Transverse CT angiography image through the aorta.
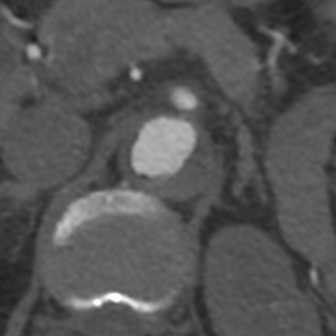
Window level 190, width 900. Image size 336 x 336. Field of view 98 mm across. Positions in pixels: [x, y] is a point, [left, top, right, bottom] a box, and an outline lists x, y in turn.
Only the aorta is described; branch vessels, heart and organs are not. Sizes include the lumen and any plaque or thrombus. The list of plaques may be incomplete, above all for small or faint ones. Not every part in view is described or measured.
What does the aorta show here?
Aorta outline [175, 103, 185, 103, 190, 108, 192, 124, 206, 138, 208, 168, 190, 191, 160, 194, 136, 175, 131, 165, 131, 147, 138, 130, 150, 119, 166, 114]: dissected, with a true and a false lumen, diameter about 24 mm. True lumen: [163, 145], on the right anterior side, near 340 HU. False lumen: outline [197, 131, 208, 144, 206, 175, 182, 194, 152, 191, 143, 182, 145, 176, 175, 172, 193, 147], along the left posterior wall, about 50 HU.